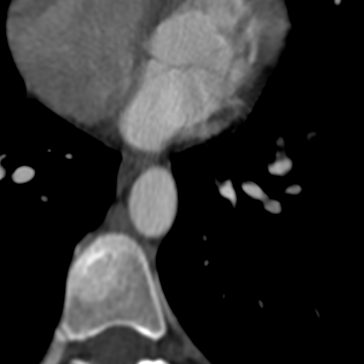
CT angiography of the chest, axial slice.
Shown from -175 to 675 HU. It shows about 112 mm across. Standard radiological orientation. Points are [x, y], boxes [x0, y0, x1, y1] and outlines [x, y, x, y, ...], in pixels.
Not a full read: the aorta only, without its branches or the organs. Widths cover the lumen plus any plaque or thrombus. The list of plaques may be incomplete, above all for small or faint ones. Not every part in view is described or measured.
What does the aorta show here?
Descending aorta outline [149, 169, 164, 169, 175, 189, 173, 218, 158, 235, 142, 233, 129, 209, 133, 185]: normal, about 14 mm wide, cut at a slant. Contrast-filled lumen: about 360 HU.